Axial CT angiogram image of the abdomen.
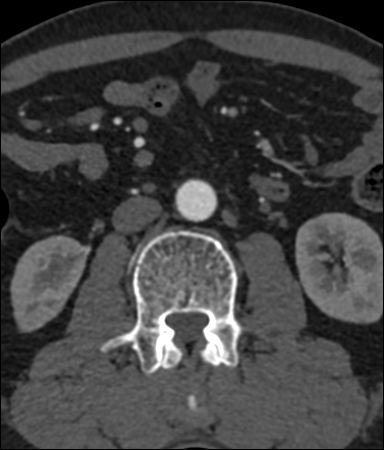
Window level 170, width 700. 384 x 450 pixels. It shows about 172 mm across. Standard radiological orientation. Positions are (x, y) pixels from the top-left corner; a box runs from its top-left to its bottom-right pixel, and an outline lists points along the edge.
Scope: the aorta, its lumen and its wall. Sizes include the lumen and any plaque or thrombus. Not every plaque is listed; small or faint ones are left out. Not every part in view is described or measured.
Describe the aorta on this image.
Abdominal aorta (177, 182)-(215, 219): not aneurysmal, dissected or narrowed, measuring 18 by 17 mm.